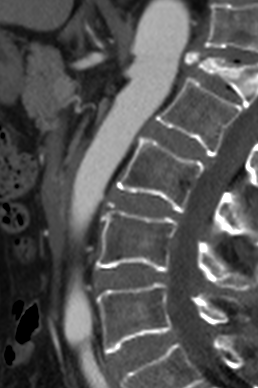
Sagittal CT angiogram reformat of the abdominal aorta.
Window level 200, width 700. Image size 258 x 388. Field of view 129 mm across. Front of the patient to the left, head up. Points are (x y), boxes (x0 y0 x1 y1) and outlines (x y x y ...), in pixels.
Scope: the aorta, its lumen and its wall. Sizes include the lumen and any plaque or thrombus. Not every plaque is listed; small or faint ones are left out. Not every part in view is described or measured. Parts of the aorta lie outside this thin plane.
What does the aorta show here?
Aorta from the descending thoracic part to the abdominal part outline (157 0 174 0 180 3 187 16 186 41 176 61 174 76 164 97 136 130 117 161 104 183 101 195 92 212 85 222 75 222 73 207 78 170 119 94 132 81 128 70 137 57 133 48 138 27 145 11): no aneurysm, dissection or stenosis, greatest width here about 24 mm.
Abdominal aorta (66 292 90 342): single lumen, without aneurysm or stenosis, only partly in this plane.